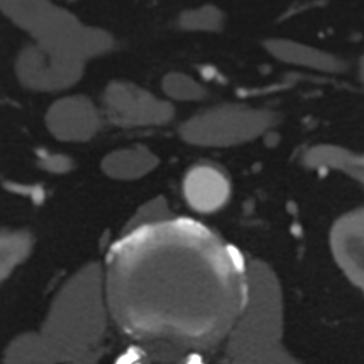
Transverse CT angiography image through the abdomen.
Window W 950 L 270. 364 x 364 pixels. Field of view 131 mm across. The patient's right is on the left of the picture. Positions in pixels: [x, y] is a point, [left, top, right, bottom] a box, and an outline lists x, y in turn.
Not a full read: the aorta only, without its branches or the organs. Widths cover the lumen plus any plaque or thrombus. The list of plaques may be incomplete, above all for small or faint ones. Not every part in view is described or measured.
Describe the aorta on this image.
Abdominal aorta: outline [202, 160, 217, 162, 232, 179, 228, 198, 213, 211, 194, 209, 183, 191, 186, 172]
- finding: not aneurysmal, dissected or narrowed
- size: measuring 19 by 18 mm